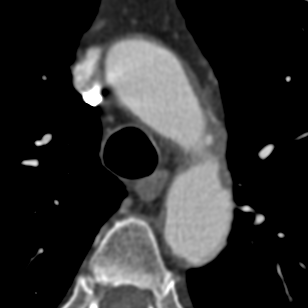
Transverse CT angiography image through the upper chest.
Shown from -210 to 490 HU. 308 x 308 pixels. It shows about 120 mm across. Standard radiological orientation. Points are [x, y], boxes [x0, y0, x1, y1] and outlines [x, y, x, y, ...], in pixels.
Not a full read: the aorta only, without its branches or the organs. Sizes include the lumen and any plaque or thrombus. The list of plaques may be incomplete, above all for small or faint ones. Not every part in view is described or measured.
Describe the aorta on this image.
Aortic arch: outline [128, 38, 154, 40, 180, 59, 218, 121, 220, 140, 214, 154, 228, 176, 232, 209, 221, 248, 202, 263, 190, 263, 178, 256, 164, 237, 167, 194, 174, 178, 190, 166, 190, 156, 175, 141, 152, 129, 135, 115, 105, 80, 107, 52, 116, 42]
- finding: single lumen, without aneurysm or stenosis
- size: cut lengthwise, about 27 mm wide
- non-calcified wall material: outline [191, 79, 194, 80, 193, 85, 199, 90, 198, 95, 202, 97, 218, 121, 220, 140, 216, 148, 211, 151, 207, 147, 214, 142, 214, 137, 209, 132, 205, 132, 207, 118, 198, 101, 199, 96, 193, 91, 194, 86, 190, 84]; [224, 179]